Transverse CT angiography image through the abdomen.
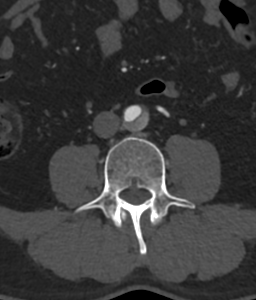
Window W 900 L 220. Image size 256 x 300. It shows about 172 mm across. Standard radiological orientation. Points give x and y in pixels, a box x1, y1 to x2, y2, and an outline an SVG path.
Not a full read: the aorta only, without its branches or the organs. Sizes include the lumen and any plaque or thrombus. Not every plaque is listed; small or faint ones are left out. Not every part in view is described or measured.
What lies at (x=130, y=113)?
True lumen of the abdominal aorta.
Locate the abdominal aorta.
x1=124 y1=106 x2=146 y2=129.
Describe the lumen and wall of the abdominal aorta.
True lumen: (x=130, y=113), along the right anterior wall, about 440 HU. False lumen: (x=143, y=124), on the left posterior side, near 190 HU.
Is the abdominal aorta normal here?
Dissected, with a true and a false lumen.
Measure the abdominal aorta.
Measuring 18 by 13 mm.